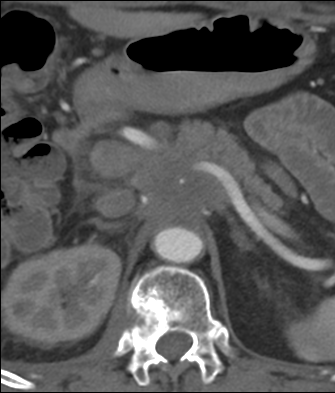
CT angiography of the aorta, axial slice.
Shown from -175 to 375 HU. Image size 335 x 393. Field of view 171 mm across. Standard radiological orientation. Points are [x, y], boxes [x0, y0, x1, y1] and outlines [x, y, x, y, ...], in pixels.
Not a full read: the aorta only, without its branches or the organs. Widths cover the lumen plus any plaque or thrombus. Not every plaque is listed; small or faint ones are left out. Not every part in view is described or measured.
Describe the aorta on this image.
Aorta [156, 228, 201, 261]: single lumen, without aneurysm or stenosis, short axis about 17 mm (oblique cut).